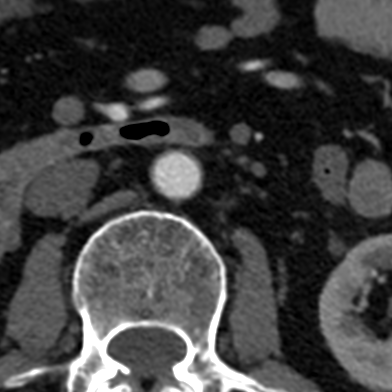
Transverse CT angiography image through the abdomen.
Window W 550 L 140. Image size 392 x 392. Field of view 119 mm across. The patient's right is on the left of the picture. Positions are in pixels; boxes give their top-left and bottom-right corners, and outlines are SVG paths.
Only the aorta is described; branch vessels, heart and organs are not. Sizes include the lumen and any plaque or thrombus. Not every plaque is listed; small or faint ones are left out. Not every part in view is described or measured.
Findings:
Abdominal aorta x1=156 y1=150 x2=201 y2=195: not aneurysmal, dissected or narrowed, measuring 15 by 13 mm.
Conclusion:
No aneurysm, dissection or stenosis here.